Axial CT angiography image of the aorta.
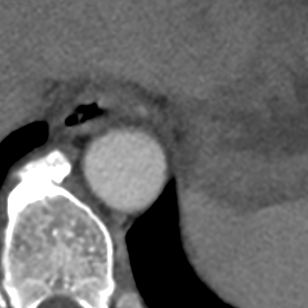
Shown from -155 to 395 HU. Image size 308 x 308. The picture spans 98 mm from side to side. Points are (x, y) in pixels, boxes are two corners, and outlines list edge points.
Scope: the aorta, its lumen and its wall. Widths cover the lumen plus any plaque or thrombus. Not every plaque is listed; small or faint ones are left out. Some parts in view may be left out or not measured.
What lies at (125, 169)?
Contrast-filled lumen of the aorta.
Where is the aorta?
(84, 131)-(163, 210).
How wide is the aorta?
26 x 25 mm.
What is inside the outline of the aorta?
Contrast-filled lumen: near 210 HU.
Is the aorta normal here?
Single lumen, without aneurysm or stenosis.